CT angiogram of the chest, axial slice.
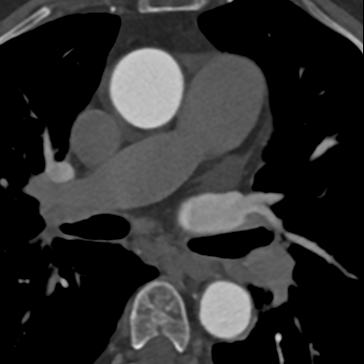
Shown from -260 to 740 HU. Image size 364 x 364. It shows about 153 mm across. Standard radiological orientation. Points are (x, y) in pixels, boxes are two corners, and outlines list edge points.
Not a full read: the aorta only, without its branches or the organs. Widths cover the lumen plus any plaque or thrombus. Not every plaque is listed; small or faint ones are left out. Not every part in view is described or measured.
Aorta:
Ascending aorta (111, 50)-(182, 127): single lumen, without aneurysm or stenosis, diameter about 32 mm. Contrast-filled lumen: near 470 HU.
Descending thoracic aorta (200, 282)-(248, 337): no aneurysm, dissection or stenosis, 24 x 21 mm. Contrast-filled lumen: about 450 HU.
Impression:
No aneurysm, dissection or stenosis here.